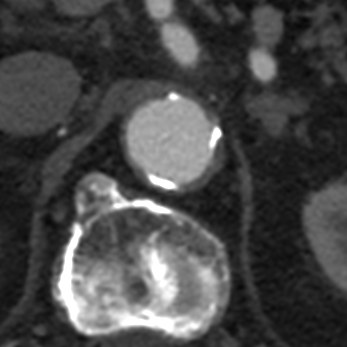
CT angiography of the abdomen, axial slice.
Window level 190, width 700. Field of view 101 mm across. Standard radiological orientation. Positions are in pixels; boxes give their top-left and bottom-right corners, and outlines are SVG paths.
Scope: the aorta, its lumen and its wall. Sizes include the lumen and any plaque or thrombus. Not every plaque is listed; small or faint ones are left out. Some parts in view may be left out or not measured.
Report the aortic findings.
[{"segment": "abdominal aorta", "location": "x1=128 y1=94 x2=222 y2=187", "finding": "mild dilatation", "size": "about 26 mm across", "contrast-filled lumen": "about 290 HU", "wall calcification": "(x=167, y=184), on the posterior side; (x=173, y=96), on the anterior side; (x=217, y=133), on the left side"}]